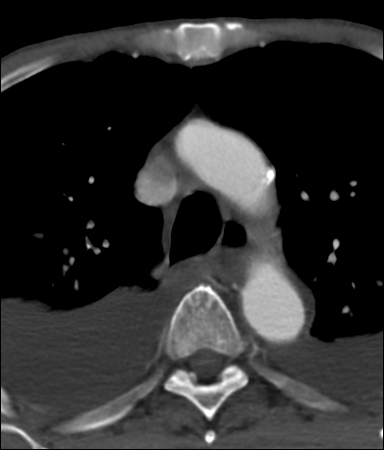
CT angiography of the chest, axial slice.
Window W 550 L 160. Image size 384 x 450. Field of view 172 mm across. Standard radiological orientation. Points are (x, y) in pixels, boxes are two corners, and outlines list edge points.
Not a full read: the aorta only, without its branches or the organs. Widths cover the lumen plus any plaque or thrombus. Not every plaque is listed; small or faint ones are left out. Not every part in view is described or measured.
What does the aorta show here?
[{"segment": "ascending aorta", "location": "outline (195, 120) (208, 122) (239, 135) (260, 153) (267, 165) (273, 168) (272, 186) (266, 192) (262, 204) (255, 209) (243, 207) (207, 183) (179, 155) (179, 132)", "finding": "not aneurysmal, dissected or narrowed", "size": "seen along its length, about 25 mm in width", "wall calcification": "(270, 175)"},
{"segment": "descending aorta", "location": "outline (256, 263) (271, 263) (300, 300) (303, 322) (290, 339) (268, 339) (261, 335) (245, 316) (243, 290)", "finding": "single lumen, without aneurysm or stenosis", "size": "about 25 mm wide, cut at a slant"}]